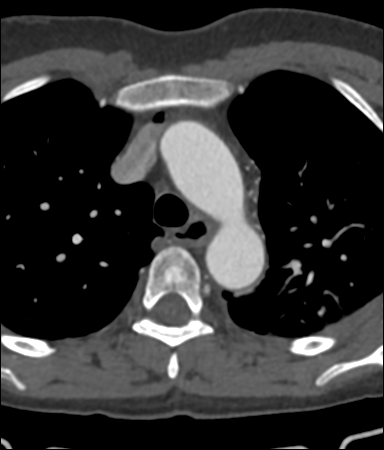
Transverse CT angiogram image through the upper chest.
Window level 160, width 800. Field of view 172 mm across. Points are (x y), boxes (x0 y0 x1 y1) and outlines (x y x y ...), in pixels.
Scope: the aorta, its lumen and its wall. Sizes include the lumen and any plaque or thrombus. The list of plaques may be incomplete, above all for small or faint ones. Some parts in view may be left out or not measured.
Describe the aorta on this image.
Aortic arch outline (178 122 196 122 209 129 228 148 236 162 242 182 243 217 258 235 263 248 261 271 248 285 239 288 225 287 217 282 209 271 207 249 221 228 221 223 192 203 177 188 161 151 161 139 165 131): unremarkable, cut lengthwise, about 28 mm wide.